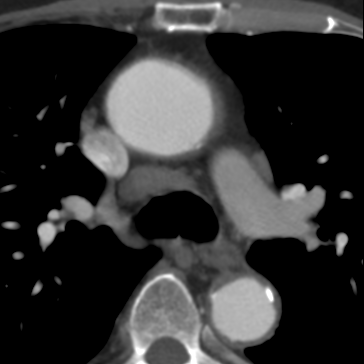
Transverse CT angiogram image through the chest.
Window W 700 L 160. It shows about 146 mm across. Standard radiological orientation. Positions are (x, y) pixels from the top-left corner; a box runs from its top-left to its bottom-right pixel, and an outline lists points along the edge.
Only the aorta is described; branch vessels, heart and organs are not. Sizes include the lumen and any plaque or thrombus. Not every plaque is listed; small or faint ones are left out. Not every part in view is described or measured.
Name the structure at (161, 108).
Contrast-filled lumen of the ascending aorta.
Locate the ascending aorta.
Outline (146, 60) (173, 65) (192, 75) (208, 91) (211, 121) (199, 141) (187, 150) (155, 153) (127, 143) (115, 131) (108, 112) (110, 91) (122, 74).
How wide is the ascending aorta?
About 39 mm across.
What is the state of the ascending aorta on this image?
Borderline calibre; not dissected or narrowed.
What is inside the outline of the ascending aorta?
Contrast-filled lumen: near 310 HU.
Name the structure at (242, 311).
Contrast-filled lumen of the descending aorta.
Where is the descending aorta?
Outline (230, 273) (261, 276) (278, 298) (278, 325) (261, 342) (234, 342) (209, 319) (207, 296) (210, 288) (222, 276).
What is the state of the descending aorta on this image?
Single lumen, without aneurysm or stenosis.
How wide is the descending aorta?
Diameter about 29 mm.
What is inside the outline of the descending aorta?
Contrast-filled lumen: outline (239, 279) (256, 281) (264, 289) (274, 311) (269, 327) (254, 339) (230, 338) (215, 325) (212, 304) (219, 289), near 300 HU. Non-calcified plaque or thrombus: (210, 311), on the right side; outline (230, 273) (253, 273) (266, 282) (261, 285) (252, 278) (239, 278) (221, 288) (214, 285) (222, 276), on the anterior side; outline (275, 296) (279, 303) (276, 328) (261, 342) (239, 344) (238, 340) (254, 340) (270, 327) (274, 321) (272, 303), on the left posterior side. Wall calcification: (269, 294), on the left anterior side.